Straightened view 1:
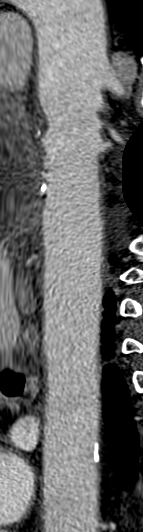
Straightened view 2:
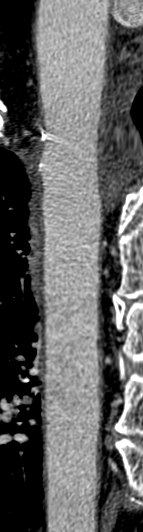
Straightened (curved planar) CT angiogram reformats of the aorta in two planes at right angles.
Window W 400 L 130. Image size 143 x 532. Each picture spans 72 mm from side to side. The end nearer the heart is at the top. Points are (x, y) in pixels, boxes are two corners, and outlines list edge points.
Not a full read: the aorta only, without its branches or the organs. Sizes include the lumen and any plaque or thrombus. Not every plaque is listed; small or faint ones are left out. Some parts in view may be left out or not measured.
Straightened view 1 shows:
Aorta from the ascending part to the descending thoracic part outline (21, 0) (100, 0) (105, 53) (117, 74) (113, 90) (100, 92) (103, 107) (97, 114) (99, 136) (109, 143) (96, 161) (103, 221) (97, 531) (44, 529) (41, 130) (47, 120) (38, 95) (38, 38): slightly wide in the ascending part (borderline), with no dissection or stenosis, up to about 35 mm wide on this picture. Non-calcified plaque or thrombus: (45, 373), near 50 HU. Wall calcification: (43, 187); (97, 457).
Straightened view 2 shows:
Aorta from the ascending part to the descending thoracic part outline (39, 0) (110, 2) (96, 154) (102, 322) (96, 333) (101, 455) (94, 531) (48, 531) (43, 489) (39, 397) (44, 394) (42, 365) (35, 359) (45, 348) (32, 343) (46, 311): borderline calibre in the ascending part; not dissected or narrowed, greatest width here about 35 mm. Non-calcified plaque or thrombus: (40, 329); (40, 357). Wall calcification: (40, 165); (44, 136).
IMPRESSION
Borderline calibre of the ascending aorta. Calcified and non-calcified wall material.